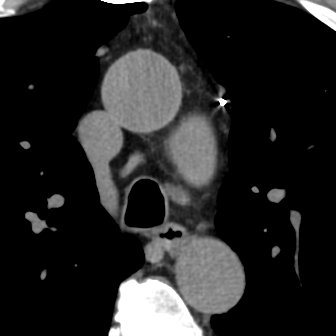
CT of the chest, axial slice.
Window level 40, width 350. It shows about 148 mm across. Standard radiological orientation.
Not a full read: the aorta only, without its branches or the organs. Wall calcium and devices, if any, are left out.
Aortic parts shown: ascending aorta and descending aorta.
Non-contrast CT. The aortic blood measures about 50 HU.